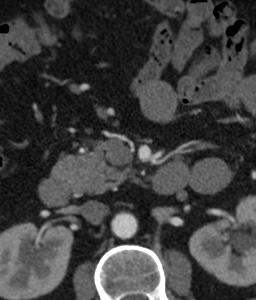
Axial CT angiogram image of the abdomen.
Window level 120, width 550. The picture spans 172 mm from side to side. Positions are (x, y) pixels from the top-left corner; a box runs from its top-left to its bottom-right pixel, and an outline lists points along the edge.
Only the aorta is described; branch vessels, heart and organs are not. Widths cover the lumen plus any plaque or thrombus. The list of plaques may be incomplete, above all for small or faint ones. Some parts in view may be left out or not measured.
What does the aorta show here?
Abdominal aorta (112, 214)-(136, 237): single lumen, without aneurysm or stenosis, diameter about 16 mm.